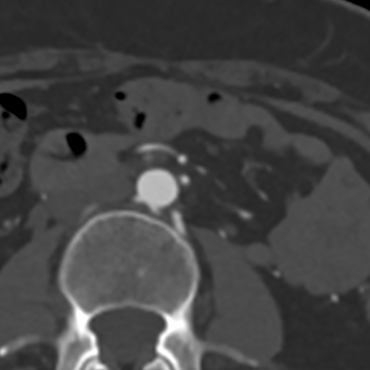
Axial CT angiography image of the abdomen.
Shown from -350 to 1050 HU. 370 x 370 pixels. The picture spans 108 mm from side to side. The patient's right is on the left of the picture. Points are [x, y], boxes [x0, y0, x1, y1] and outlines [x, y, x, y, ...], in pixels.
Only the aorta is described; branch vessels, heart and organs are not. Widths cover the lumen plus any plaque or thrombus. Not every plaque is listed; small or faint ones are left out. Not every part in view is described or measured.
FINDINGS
Abdominal aorta [137, 169, 177, 207]: unremarkable, diameter about 12 mm.
Conclusion:
Normal aorta here.